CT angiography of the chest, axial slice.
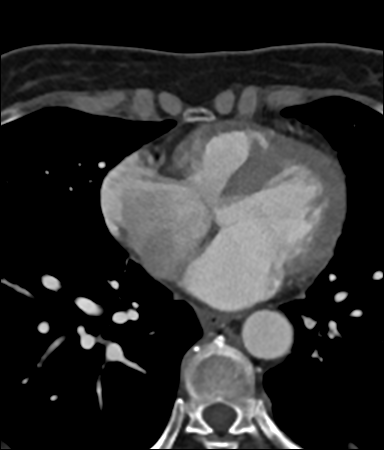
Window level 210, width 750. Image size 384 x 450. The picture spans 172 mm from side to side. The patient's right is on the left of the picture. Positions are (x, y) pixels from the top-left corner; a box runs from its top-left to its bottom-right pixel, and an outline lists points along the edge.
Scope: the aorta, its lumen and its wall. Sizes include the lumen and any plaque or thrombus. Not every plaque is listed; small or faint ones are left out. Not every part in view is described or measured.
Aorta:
Descending aorta outline (257, 312) (278, 314) (290, 327) (290, 342) (281, 354) (272, 357) (257, 356) (245, 346) (243, 330) (246, 321): not aneurysmal, dissected or narrowed, measuring 22 by 20 mm. Contrast-filled lumen: about 300 HU.
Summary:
No aneurysm, dissection or stenosis here.